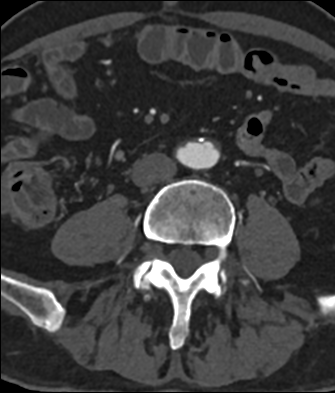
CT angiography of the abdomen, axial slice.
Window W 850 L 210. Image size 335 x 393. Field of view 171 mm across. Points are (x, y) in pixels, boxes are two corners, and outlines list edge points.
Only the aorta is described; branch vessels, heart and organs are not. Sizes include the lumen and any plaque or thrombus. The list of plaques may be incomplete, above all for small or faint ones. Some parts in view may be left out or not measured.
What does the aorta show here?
Abdominal aorta: outline (198, 139) (213, 139) (219, 145) (218, 157) (210, 167) (190, 167) (177, 158) (177, 152) (181, 148)
- finding: not aneurysmal, dissected or narrowed
- size: about 15 mm wide, cut at a slant
- patent lumen: (200, 155)
- non-calcified wall material: (216, 146), on the left anterior side